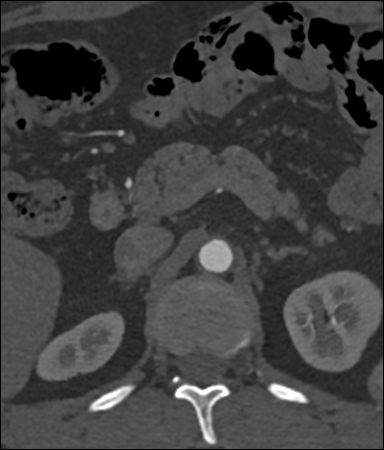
CT angiogram of the abdomen, axial slice.
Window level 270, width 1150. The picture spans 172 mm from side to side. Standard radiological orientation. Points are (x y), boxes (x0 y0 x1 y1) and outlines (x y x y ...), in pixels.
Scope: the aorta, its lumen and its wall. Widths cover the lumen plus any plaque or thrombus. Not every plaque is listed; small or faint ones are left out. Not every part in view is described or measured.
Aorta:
Abdominal aorta (200 240 231 270): normal, diameter about 14 mm. Patent lumen: near 440 HU.
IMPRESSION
Normal aorta here.